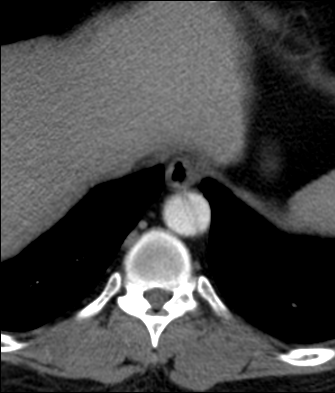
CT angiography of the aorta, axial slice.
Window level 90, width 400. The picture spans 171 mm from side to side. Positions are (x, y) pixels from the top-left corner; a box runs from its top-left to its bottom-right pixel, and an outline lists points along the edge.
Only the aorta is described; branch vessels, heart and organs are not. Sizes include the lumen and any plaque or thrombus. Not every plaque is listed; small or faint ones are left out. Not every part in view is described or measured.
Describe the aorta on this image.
Aorta outline (185, 193) (199, 195) (209, 207) (209, 221) (206, 227) (193, 235) (173, 232) (165, 220) (166, 203) (176, 195): dissected, with a true and a false lumen, measuring 24 by 22 mm. True lumen: (200, 209), along the left wall, about 200 HU. False lumen: (176, 209), on the right side, about 200 HU.